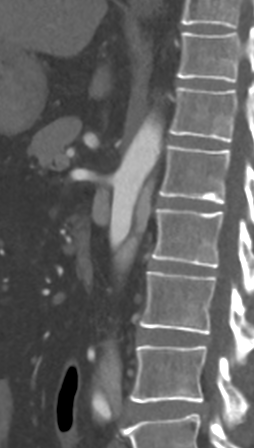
Sagittal CT angiography reformat of the abdominal aorta.
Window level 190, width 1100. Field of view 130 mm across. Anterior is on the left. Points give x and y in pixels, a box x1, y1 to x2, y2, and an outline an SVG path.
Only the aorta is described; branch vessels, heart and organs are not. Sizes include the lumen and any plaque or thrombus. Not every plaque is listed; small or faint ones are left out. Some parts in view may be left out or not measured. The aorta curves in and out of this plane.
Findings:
Aorta from the diaphragm to the abdominal part outline M146 120H152L153 125L160 127V151L149 174L148 221L139 234L141 237L128 264L119 267V248L108 240L110 223L107 221L114 197L112 179Z: dissected, though this cut is not the best view of it, cut off-center by this plane. True lumen: outline M146 120H151L153 125L160 127V150L152 170L142 179L140 192L132 209L131 222L125 236L119 245L113 246L110 240L111 207L114 197L112 179L132 140Z, near 420 HU. False lumen: outline M131 238L136 240L132 257L125 267H120L117 254Z; outline M146 186L150 187L151 192L148 196L149 213L144 228L138 231L140 223L136 212L141 193Z. Non-calcified plaque or thrombus: outline M133 215H136L139 223L136 228L141 236L139 240L135 237H127Z.
Abdominal aorta outline M111 361L119 362L116 364L122 376L118 377V391L114 393L120 397L113 402L121 403L112 405L110 410H94L93 396L102 390L96 381H101L100 376L106 373L100 371L104 369L101 366L109 364L103 362Z: dissected, though this cut is not the best view of it, cut off-center by this plane. True lumen: (x=97, y=404). False lumen: (x=113, y=375); (x=113, y=397).
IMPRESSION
Dissection of the aorta is only partly shown here.